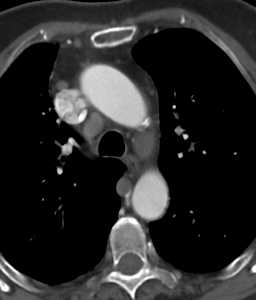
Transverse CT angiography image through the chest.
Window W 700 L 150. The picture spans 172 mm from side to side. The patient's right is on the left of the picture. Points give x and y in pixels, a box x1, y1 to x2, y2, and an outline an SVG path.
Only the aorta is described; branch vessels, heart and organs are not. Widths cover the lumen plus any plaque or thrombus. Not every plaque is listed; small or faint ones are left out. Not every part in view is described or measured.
Aorta:
Ascending aorta x1=81 y1=65 x2=147 y2=125: single lumen, without aneurysm or stenosis, seen along its length, about 28 mm in width.
Descending aorta x1=133 y1=174 x2=166 y2=217: not aneurysmal, dissected or narrowed, about 22 mm wide, cut at a slant. Contrast-filled lumen: near 310 HU.
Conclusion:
No aneurysm, dissection or stenosis here.